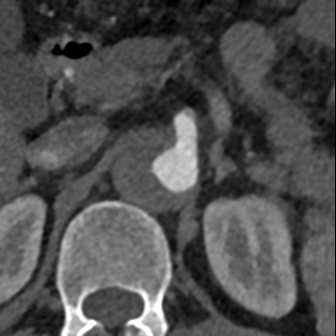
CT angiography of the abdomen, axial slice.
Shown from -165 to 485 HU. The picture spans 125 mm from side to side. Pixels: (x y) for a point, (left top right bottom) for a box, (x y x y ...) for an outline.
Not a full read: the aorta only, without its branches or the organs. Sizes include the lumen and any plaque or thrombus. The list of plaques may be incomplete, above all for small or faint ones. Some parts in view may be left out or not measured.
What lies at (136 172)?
False lumen of the abdominal aorta.
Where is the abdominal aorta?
(116 129 196 209).
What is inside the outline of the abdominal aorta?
True lumen: (177 168), along the left wall. False lumen: (136 172), on the right side, about 50 HU.
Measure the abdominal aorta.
Diameter about 31 mm.
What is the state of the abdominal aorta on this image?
Dissected, with a true and a false lumen.